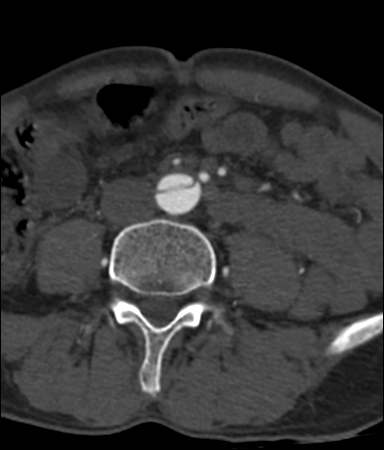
Axial CT angiogram image of the abdomen.
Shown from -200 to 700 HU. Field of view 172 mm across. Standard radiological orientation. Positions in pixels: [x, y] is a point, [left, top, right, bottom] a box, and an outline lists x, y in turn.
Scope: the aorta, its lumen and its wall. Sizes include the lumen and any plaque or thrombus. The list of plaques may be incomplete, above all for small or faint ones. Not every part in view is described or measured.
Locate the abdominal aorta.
[156, 174, 200, 213].
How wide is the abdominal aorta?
20 x 18 mm.
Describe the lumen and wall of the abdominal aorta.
True lumen: [175, 182], on the anterior side. False lumen: [178, 201], on the posterior side, about 500 HU.
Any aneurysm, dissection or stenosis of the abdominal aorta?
Dissection.